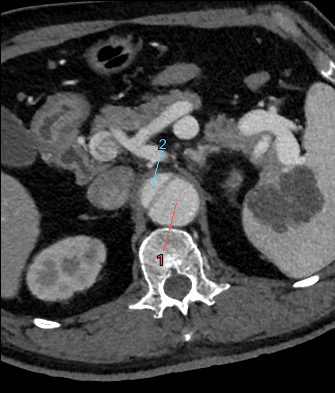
Axial CT angiogram image of the aorta.
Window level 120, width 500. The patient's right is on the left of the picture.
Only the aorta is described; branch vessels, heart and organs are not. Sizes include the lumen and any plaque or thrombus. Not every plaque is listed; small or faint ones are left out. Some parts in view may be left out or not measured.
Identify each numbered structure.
1. False lumen of the aorta.
2. True lumen of the aorta.
Dissection of the aorta.